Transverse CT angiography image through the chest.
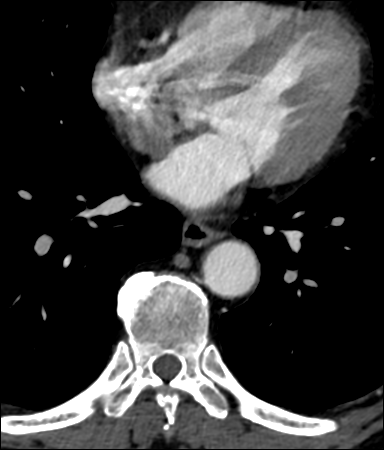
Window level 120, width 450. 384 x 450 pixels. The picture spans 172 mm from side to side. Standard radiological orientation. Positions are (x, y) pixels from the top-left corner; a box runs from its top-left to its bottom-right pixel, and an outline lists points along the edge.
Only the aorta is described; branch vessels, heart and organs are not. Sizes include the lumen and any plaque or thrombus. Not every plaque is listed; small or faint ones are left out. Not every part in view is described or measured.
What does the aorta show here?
Descending aorta (204, 242)-(255, 296): no aneurysm, dissection or stenosis, diameter about 24 mm. Contrast-filled lumen: near 240 HU.